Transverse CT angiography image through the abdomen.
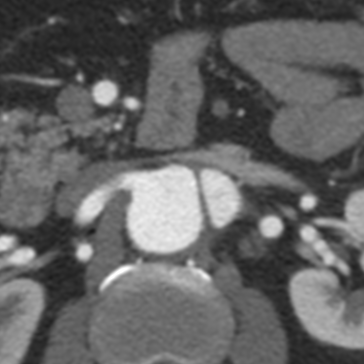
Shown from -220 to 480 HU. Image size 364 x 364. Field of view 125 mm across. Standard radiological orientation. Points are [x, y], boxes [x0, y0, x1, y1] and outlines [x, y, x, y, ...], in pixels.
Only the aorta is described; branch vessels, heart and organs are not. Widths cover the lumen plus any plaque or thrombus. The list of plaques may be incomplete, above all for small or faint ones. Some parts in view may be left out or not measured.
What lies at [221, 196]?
True lumen of the abdominal aorta.
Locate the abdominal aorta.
Outline [169, 164, 183, 164, 193, 170, 215, 168, 230, 177, 240, 191, 240, 211, 222, 227, 205, 227, 187, 249, 172, 254, 144, 252, 132, 242, 126, 229, 128, 186, 142, 170, 156, 170].
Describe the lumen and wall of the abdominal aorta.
True lumen: [221, 196], along the left wall, about 350 HU. False lumen: outline [169, 164, 187, 166, 199, 181, 203, 229, 187, 249, 172, 254, 144, 252, 134, 244, 126, 229, 126, 203, 130, 200, 128, 186, 142, 170, 156, 170], along the right wall, near 390 HU.
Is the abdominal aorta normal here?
Dissected, with a true and a false lumen.
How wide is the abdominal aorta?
42 x 29 mm.